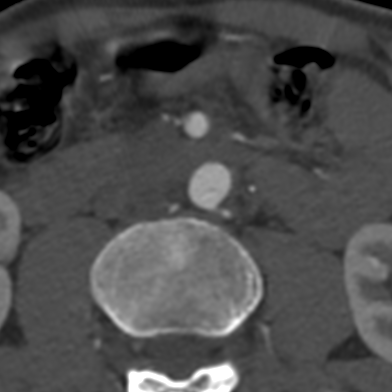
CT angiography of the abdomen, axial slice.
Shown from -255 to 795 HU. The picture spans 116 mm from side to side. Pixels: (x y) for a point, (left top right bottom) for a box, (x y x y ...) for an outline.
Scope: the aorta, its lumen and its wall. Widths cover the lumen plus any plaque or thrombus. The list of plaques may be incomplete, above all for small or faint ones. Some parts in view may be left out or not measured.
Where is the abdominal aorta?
(191 163 230 207).
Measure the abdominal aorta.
Measuring 14 by 11 mm.
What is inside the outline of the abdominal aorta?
Contrast-filled lumen: near 400 HU.
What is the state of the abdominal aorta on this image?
Normal.